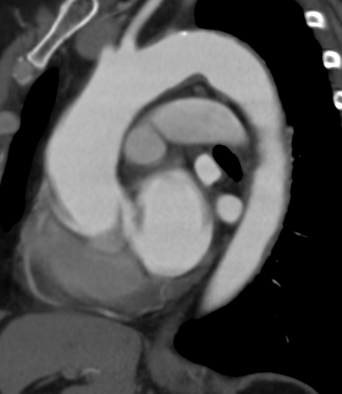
CT angiography, oblique sagittal view along the aortic arch.
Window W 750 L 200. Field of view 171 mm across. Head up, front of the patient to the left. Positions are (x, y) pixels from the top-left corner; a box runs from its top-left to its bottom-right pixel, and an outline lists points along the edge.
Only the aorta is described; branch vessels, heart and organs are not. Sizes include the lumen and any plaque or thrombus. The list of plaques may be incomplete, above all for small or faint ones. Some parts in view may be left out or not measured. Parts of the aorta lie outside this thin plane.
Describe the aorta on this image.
Aorta from the ascending part to the descending thoracic part outline (179, 31) (237, 40) (263, 60) (285, 159) (274, 231) (246, 279) (210, 305) (210, 287) (263, 161) (261, 129) (240, 103) (205, 75) (187, 75) (141, 105) (123, 132) (114, 166) (129, 202) (126, 215) (70, 215) (48, 171) (54, 132) (91, 80) (102, 51) (132, 40) (144, 48): single lumen, without dissection or stenosis; this cut does not show the true width, up to about 34 mm wide on this picture. Wall calcification: (184, 33).